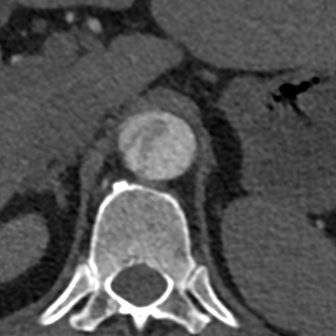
CT angiogram of the aorta, axial slice.
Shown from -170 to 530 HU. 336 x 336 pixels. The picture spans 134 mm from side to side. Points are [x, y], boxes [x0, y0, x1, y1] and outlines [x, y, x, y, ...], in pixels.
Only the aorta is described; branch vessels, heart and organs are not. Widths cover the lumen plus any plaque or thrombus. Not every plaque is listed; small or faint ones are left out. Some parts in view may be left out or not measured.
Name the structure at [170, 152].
False lumen of the aorta.
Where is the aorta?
[120, 111, 195, 180].
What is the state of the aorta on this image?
Dissection, with two lumens.
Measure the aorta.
Diameter about 29 mm.
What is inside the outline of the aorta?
True lumen: outline [149, 120, 159, 126, 153, 128, 150, 137, 143, 138, 144, 142, 148, 141, 146, 161, 141, 169, 134, 171, 127, 164, 124, 149, 131, 139, 137, 137, 133, 131], on the right side. False lumen: [170, 152], nearly circumferential, about 270 HU.